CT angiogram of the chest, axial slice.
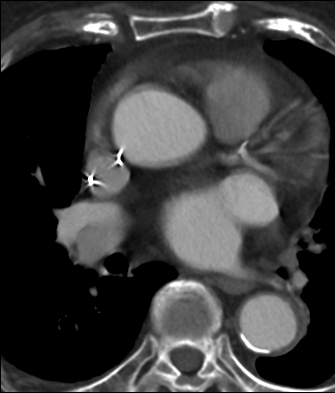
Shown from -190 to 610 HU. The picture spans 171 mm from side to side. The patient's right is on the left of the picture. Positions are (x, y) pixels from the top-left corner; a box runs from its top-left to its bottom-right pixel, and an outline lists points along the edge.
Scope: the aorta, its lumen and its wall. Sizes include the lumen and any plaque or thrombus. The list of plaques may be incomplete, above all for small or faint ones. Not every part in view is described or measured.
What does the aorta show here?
Proximal ascending aorta (114, 90)-(203, 161): borderline in width, below aneurysm size; no dissection or stenosis, about 36 mm wide, cut at a slant.
Descending thoracic aorta (241, 296)-(294, 353): single lumen, without aneurysm or stenosis, diameter about 29 mm. Wall calcification: (248, 344), along the right posterior wall.